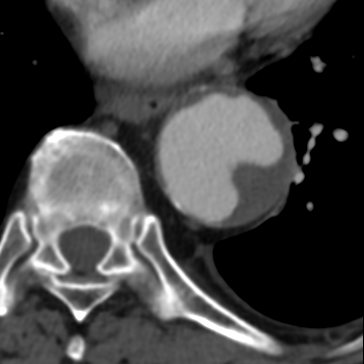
Transverse CT angiography image through the chest.
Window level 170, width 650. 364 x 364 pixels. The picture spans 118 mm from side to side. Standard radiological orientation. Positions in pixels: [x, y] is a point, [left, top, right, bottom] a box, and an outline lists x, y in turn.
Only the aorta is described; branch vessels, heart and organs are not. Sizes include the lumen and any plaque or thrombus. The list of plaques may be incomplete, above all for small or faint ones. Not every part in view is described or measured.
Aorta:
Descending thoracic aorta [159, 89, 286, 222]: aneurysm, diameter about 43 mm. Patent lumen: outline [209, 95, 224, 95, 230, 99, 243, 96, 253, 101, 266, 114, 282, 145, 280, 156, 270, 164, 253, 160, 235, 163, 230, 170, 230, 182, 237, 201, 220, 220, 205, 220, 185, 210, 180, 201, 167, 192, 161, 168, 161, 137, 165, 126, 173, 116], near 250 HU. Non-calcified plaque or thrombus: outline [203, 91, 208, 92, 205, 98, 174, 112, 188, 97], on the right anterior side; [232, 93], on the anterior side; outline [281, 155, 286, 156, 286, 173, 272, 201, 249, 218, 226, 222, 225, 217, 238, 201, 231, 182, 231, 170, 236, 163, 270, 165], on the left posterior side.
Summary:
Aneurysm of the descending thoracic aorta. Non-calcified plaque or thrombus.